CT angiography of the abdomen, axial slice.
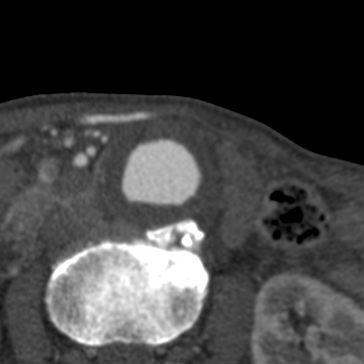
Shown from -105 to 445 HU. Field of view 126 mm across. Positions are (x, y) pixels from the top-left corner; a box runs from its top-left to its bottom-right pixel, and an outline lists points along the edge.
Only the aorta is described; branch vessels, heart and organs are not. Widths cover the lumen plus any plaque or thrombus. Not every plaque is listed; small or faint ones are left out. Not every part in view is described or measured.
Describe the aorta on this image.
Abdominal aorta outline (151, 124) (181, 124) (200, 133) (210, 143) (216, 186) (210, 198) (190, 214) (161, 221) (134, 221) (117, 214) (105, 202) (97, 184) (97, 164) (105, 147) (117, 135): aneurysm, measuring 42 by 34 mm. Lumen: outline (159, 139) (183, 145) (198, 168) (194, 193) (180, 204) (130, 200) (122, 190) (126, 164) (132, 152) (138, 145), near 280 HU. Non-calcified wall material: (112, 167), nearly circumferential, near 40 HU.